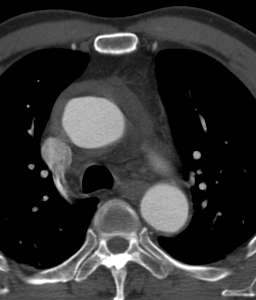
Transverse CT angiography image through the chest.
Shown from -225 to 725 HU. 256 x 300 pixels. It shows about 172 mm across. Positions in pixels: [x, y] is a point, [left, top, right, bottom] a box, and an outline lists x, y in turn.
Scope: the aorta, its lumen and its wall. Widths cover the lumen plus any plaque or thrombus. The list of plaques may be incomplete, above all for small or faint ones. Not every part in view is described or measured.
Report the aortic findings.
Ascending aorta: outline [80, 97, 104, 98, 112, 102, 123, 116, 122, 134, 117, 139, 103, 146, 83, 147, 74, 143, 63, 127, 62, 118, 67, 103, 74, 98]
- finding: slightly wide (borderline), with no dissection or stenosis
- size: about 38 mm across
- patent lumen: about 440 HU
Descending thoracic aorta: outline [158, 184, 174, 186, 185, 197, 187, 203, 187, 217, 184, 223, 175, 231, 157, 229, 142, 216, 142, 199, 150, 188]
- finding: mild dilatation
- size: 33 x 30 mm
- patent lumen: about 430 HU